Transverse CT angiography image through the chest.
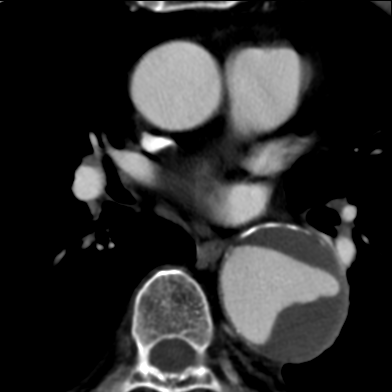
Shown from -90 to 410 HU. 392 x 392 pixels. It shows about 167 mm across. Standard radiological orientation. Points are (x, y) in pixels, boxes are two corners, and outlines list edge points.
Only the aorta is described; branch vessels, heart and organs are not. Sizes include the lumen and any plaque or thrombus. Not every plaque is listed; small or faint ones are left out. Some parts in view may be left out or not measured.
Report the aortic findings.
Ascending aorta: (132, 43)-(219, 128)
- finding: borderline in width, below aneurysm size; no dissection or stenosis
- size: diameter about 37 mm
- lumen: about 260 HU
Descending thoracic aorta: (222, 222)-(352, 358)
- finding: aneurysmal dilatation
- size: diameter about 57 mm
- lumen: outline (246, 246) (277, 252) (329, 274) (337, 282) (336, 293) (319, 294) (305, 302) (294, 300) (284, 306) (276, 312) (267, 337) (261, 343) (254, 343) (238, 331) (231, 320) (225, 306) (222, 286) (225, 263) (238, 247), on the right side
- non-calcified wall material: (303, 329), along the left posterior wall, near 30 HU
- calcified plaque: (251, 230), along the anterior wall